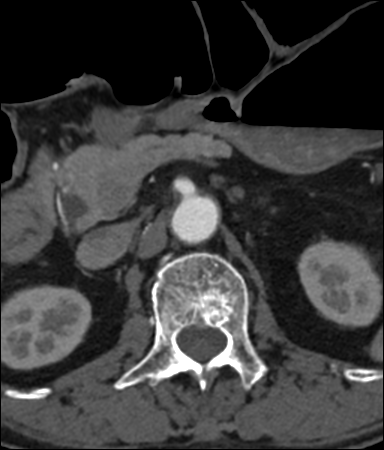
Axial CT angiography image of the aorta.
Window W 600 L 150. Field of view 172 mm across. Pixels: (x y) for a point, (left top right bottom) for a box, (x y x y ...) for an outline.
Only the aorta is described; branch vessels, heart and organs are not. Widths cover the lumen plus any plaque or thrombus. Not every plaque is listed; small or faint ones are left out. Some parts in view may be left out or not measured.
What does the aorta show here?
Aorta: (168 188 219 245)
- finding: single lumen, without aneurysm or stenosis
- size: 25 x 23 mm
- patent lumen: (195 219)